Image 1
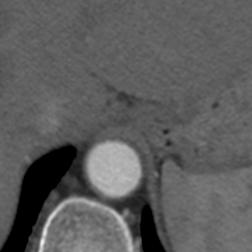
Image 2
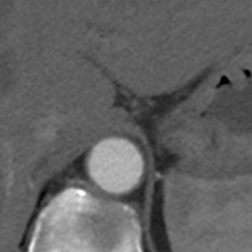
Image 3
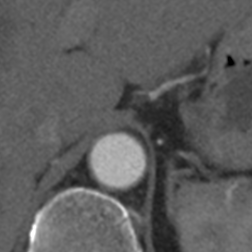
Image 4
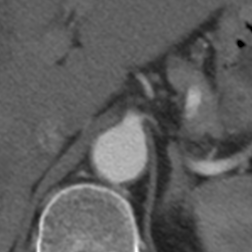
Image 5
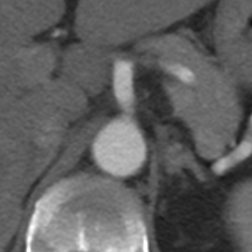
Consecutive axial CT angiogram images running from head to feet.
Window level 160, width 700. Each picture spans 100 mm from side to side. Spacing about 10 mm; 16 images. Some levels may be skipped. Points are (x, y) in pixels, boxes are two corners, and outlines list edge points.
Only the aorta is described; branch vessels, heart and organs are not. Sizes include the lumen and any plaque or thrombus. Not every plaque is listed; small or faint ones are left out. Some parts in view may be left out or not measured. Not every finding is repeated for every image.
Image 3. Aorta outline (113, 134) (131, 137) (143, 151) (143, 171) (125, 187) (103, 183) (91, 166) (93, 147) (103, 137): no aneurysm, dissection or stenosis, 22 x 21 mm.
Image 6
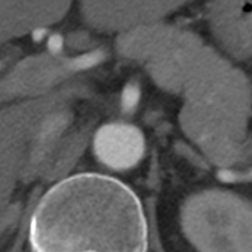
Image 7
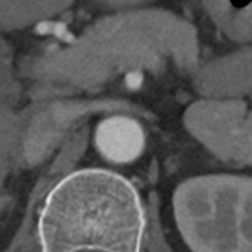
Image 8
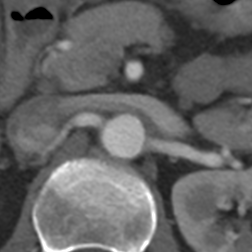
Image 6. Abdominal aorta outline (105, 125) (129, 125) (139, 132) (143, 139) (143, 151) (132, 165) (114, 168) (95, 153) (95, 135): no aneurysm, dissection or stenosis, 20 x 18 mm.
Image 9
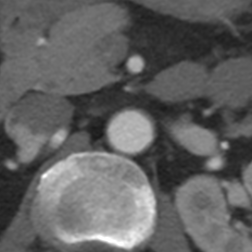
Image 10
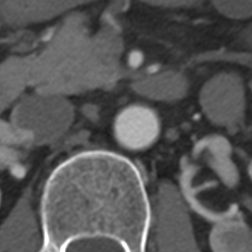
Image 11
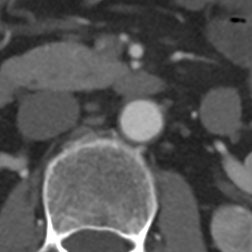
Image 11. Abdominal aorta outline (132, 102) (150, 102) (160, 112) (160, 129) (148, 139) (132, 139) (122, 129) (122, 113): single lumen, without aneurysm or stenosis, measuring 16 by 15 mm.
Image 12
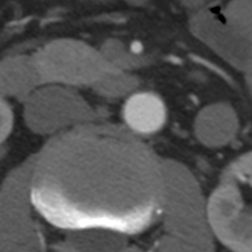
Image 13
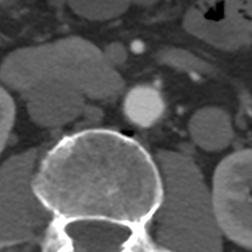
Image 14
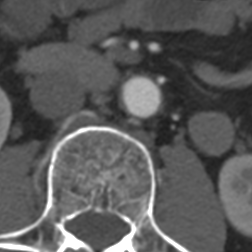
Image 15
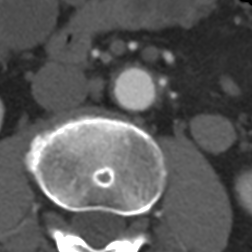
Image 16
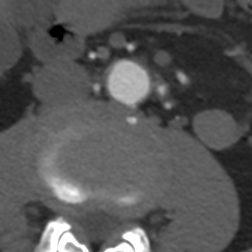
Image 16. Abdominal aorta outline (119, 61) (131, 61) (148, 77) (148, 92) (134, 104) (125, 104) (110, 94) (108, 77): no aneurysm, dissection or stenosis, about 17 mm across.
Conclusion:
No aneurysm, dissection or stenosis on these images.